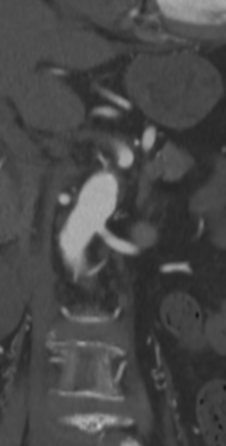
Coronal CT angiography reformat of the abdominal aorta.
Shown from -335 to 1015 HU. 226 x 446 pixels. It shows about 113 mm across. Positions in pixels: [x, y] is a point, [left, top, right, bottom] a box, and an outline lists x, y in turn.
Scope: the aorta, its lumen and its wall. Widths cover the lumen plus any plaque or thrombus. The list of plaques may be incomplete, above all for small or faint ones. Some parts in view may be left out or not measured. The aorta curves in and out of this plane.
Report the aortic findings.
Abdominal aorta outline [101, 171, 111, 172, 118, 179, 114, 211, 106, 219, 105, 230, 102, 233, 94, 233, 86, 244, 83, 249, 83, 268, 79, 273, 74, 273, 72, 266, 67, 263, 63, 255, 59, 234, 75, 206, 80, 190, 94, 174]: no aneurysm, dissection or stenosis, up to about 19 mm wide on this picture.